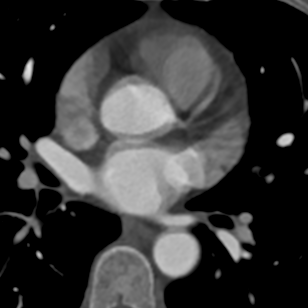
Axial CT angiogram image of the chest.
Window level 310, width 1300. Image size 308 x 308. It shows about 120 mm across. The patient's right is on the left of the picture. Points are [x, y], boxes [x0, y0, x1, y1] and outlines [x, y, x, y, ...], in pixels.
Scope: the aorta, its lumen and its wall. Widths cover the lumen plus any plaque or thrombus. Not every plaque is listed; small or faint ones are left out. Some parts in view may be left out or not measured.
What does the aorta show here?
Proximal ascending aorta [101, 79, 174, 144]: unremarkable, short axis about 25 mm (oblique cut).
Descending thoracic aorta [154, 229, 198, 276]: unremarkable, measuring 18 by 18 mm.